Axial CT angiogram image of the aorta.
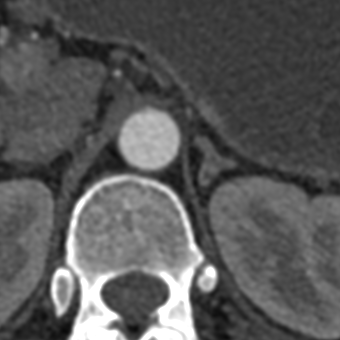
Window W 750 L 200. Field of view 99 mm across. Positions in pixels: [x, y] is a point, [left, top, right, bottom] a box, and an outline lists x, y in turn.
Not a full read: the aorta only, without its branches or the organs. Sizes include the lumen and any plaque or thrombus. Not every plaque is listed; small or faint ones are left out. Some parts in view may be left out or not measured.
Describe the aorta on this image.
Aorta [120, 110, 179, 169]: unremarkable, about 18 mm across.